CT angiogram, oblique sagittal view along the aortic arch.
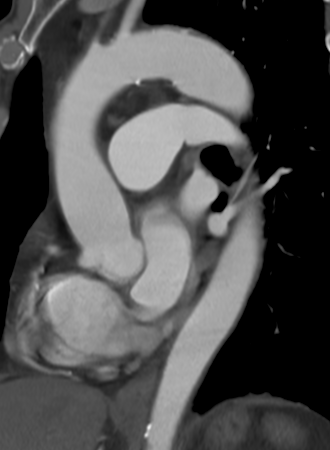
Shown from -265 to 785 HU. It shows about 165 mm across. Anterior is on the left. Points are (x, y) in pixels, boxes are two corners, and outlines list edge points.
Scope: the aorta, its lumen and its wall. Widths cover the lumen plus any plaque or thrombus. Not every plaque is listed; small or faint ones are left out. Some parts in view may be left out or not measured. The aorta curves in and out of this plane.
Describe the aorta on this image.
Aorta from the ascending part to the descending thoracic part outline (123, 26) (132, 35) (182, 27) (189, 30) (181, 34) (217, 46) (245, 79) (245, 105) (236, 111) (185, 93) (166, 75) (121, 85) (95, 114) (92, 145) (126, 210) (66, 210) (65, 197) (55, 192) (57, 96) (91, 47) (110, 46): single lumen, without aneurysm or stenosis, greatest width here about 27 mm. Calcified plaque: (137, 81).
Aorta from the descending thoracic part to the diaphragm outline (242, 179) (258, 179) (253, 190) (261, 192) (261, 263) (209, 367) (184, 400) (169, 447) (149, 449) (164, 378) (153, 372) (208, 290) (238, 192) (245, 190): single lumen, without aneurysm or stenosis, only partly in this plane. Lumen: outline (245, 219) (250, 220) (253, 229) (256, 259) (238, 311) (184, 400) (169, 447) (149, 449) (149, 429) (166, 361) (183, 326) (197, 324) (200, 320) (198, 305) (237, 228). Non-calcified wall material: (161, 369); (170, 347).